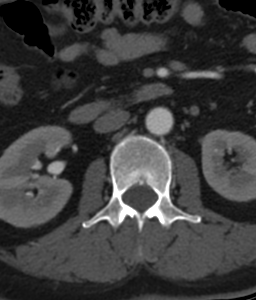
Axial CT angiography image of the abdomen.
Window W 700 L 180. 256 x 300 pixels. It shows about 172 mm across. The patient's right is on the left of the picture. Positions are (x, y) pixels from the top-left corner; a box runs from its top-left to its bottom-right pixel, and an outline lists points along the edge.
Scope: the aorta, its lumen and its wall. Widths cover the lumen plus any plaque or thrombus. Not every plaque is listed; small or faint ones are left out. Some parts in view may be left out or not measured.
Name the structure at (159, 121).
Contrast-filled lumen of the abdominal aorta.
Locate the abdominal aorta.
(146, 108)-(172, 134).
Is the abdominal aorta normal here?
Not aneurysmal, dissected or narrowed.
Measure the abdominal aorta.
Measuring 18 by 17 mm.
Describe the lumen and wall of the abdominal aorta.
Contrast-filled lumen: near 270 HU.